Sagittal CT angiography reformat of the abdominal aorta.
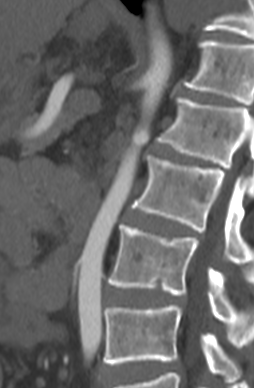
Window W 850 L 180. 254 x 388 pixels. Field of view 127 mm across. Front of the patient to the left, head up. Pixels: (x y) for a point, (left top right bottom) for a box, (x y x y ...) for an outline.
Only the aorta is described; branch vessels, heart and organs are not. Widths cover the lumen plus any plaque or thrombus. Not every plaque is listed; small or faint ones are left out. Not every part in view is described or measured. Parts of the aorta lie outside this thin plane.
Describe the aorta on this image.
Aorta: outline (154 41 162 41 169 64 153 106 146 106 148 91 140 83 154 65)
- finding: normal
- size: only partly in this plane
Abdominal aorta: outline (130 151 137 151 129 188 109 230 101 255 99 340 96 347 86 347 83 342 79 299 83 253 98 213 107 200)
- finding: unremarkable
- size: up to about 10 mm wide on this picture